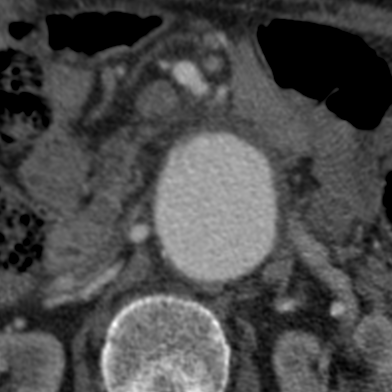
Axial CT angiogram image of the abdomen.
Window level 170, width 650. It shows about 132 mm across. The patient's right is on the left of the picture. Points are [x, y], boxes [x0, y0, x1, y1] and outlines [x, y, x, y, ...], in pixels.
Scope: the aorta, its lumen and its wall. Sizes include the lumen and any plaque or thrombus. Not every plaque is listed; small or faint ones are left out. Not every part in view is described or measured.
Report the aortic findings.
Abdominal aorta [157, 122, 285, 279]: aneurysmal dilatation, about 43 mm wide, cut at a slant. Non-calcified plaque or thrombus: [249, 136], along the left anterior wall, about 50 HU.